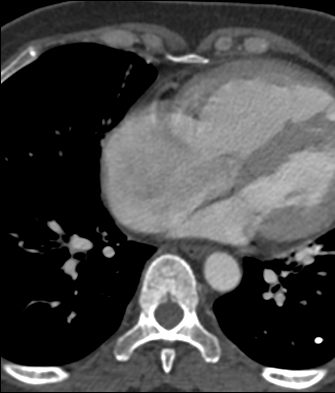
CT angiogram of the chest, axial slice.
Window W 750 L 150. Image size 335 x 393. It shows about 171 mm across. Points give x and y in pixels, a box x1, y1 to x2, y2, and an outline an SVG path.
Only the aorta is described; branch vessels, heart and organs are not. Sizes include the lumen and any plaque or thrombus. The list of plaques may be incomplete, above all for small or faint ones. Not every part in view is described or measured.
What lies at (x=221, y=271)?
Lumen of the descending thoracic aorta.
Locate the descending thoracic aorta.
x1=206 y1=255 x2=236 y2=289.
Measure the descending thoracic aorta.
18 x 16 mm.
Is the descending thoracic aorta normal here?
Unremarkable.
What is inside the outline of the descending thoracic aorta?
Lumen: near 290 HU.